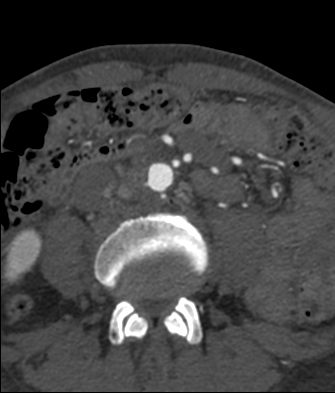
Axial CT angiography image of the abdomen.
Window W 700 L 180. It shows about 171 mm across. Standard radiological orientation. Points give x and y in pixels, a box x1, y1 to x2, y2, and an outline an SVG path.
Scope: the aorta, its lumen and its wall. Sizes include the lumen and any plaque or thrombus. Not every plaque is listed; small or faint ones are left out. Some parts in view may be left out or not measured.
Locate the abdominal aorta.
x1=148 y1=164 x2=172 y2=190.
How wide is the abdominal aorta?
About 14 mm across.
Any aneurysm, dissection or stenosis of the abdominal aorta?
No aneurysm, dissection or stenosis.
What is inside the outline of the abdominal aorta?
Patent lumen: about 420 HU.